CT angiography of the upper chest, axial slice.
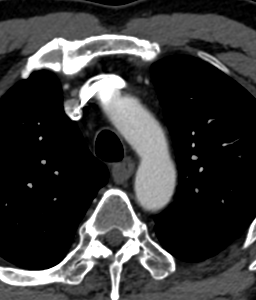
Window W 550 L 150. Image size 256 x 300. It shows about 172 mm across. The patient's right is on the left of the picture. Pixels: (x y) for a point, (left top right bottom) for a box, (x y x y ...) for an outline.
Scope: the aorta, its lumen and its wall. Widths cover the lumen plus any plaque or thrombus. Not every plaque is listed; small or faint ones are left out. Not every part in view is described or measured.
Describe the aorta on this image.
Aortic arch: outline (112 96 129 96 135 98 158 123 162 130 169 159 174 169 174 185 169 199 159 208 148 209 144 207 137 198 135 180 141 157 118 130 103 108 103 104)
- finding: not aneurysmal, dissected or narrowed
- size: cut lengthwise, about 26 mm wide